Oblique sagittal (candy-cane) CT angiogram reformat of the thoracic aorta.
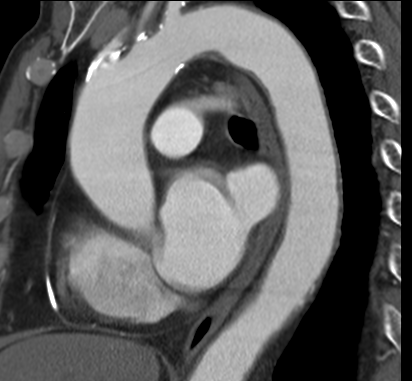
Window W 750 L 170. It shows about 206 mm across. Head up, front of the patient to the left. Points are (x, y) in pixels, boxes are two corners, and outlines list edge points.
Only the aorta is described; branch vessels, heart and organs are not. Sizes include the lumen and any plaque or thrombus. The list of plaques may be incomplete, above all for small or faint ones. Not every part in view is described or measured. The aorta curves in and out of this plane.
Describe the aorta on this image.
Aorta from the ascending part to the diaphragm (70, 1)-(342, 380): no dissection or stenosis seen; the true width is hard to judge on this cut, greatest width here about 34 mm. Non-calcified plaque or thrombus: (251, 297); (267, 344); (339, 219).